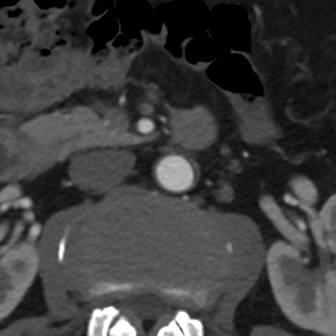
CT angiogram of the abdomen, axial slice.
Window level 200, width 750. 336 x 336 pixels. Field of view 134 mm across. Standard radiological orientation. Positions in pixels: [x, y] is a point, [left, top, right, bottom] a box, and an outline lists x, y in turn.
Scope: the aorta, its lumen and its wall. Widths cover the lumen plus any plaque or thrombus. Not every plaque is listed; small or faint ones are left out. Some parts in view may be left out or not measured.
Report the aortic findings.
Abdominal aorta: [157, 153, 198, 191]
- finding: no aneurysm, dissection or stenosis
- size: 17 x 16 mm
- lumen: outline [167, 156, 180, 156, 189, 165, 193, 178, 188, 187, 176, 191, 160, 182, 157, 166], about 340 HU
- non-calcified wall material: [191, 162], along the left anterior wall